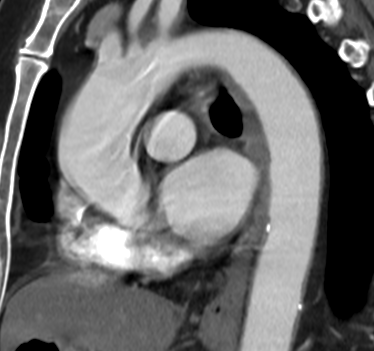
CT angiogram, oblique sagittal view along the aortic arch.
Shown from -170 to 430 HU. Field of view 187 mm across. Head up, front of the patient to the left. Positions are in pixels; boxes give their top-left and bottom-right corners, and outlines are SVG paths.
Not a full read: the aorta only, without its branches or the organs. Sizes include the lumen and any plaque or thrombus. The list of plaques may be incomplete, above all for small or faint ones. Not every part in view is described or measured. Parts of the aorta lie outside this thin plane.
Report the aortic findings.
Aorta from the ascending part to the diaphragm x1=61 y1=33 x2=325 y2=350: no aneurysm, dissection or stenosis, up to about 32 mm wide on this picture. Non-calcified plaque or thrombus: outline M283 60H286L300 77L303 88L282 63Z; (x=297, y=320); outline M318 127L324 135L323 144L318 143L316 130Z. Calcified plaque: (x=299, y=307).